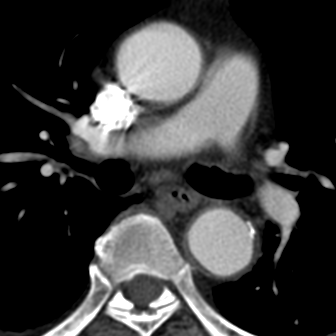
CT angiography of the chest, axial slice.
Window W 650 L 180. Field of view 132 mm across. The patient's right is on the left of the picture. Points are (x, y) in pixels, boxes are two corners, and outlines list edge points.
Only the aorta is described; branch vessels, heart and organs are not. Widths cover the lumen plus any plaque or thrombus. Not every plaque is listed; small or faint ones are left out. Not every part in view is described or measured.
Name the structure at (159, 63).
Patent lumen of the ascending aorta.
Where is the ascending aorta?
(119, 25)-(198, 99).
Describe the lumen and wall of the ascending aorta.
Patent lumen: about 360 HU.
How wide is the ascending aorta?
Measuring 32 by 29 mm.
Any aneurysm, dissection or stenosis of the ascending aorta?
Not aneurysmal, dissected or narrowed.
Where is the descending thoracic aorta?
(184, 202)-(258, 278).
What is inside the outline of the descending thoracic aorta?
Patent lumen: outline (215, 209) (233, 213) (246, 224) (246, 230) (253, 236) (250, 259) (241, 268) (225, 275) (209, 270) (194, 255) (189, 245) (189, 232) (193, 224) (204, 213). Non-calcified wall material: outline (203, 206) (207, 211) (192, 224) (188, 232) (188, 245) (193, 255) (213, 274) (220, 274) (221, 278) (211, 278) (201, 273) (191, 263) (184, 249) (186, 223), on the right side; outline (210, 202) (236, 204) (247, 214) (245, 221) (229, 210) (210, 210) (207, 206), along the anterior wall; (255, 245), on the left side. Wall calcification: (252, 231), on the left anterior side.
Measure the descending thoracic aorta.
Diameter about 30 mm.
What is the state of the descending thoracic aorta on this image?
Single lumen, without aneurysm or stenosis.